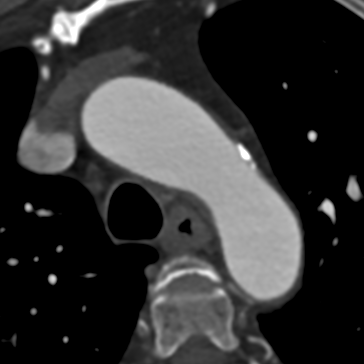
Axial CT angiography image of the upper chest.
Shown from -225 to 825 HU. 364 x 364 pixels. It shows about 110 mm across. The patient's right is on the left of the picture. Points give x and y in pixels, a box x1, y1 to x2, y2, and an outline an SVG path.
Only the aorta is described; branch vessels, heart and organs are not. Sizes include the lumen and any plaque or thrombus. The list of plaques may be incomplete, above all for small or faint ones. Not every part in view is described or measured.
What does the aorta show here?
[{"segment": "aortic arch", "location": "outline M119 78L147 80L180 93L199 106L228 140H240L251 149L258 170L289 209L298 229V267L284 292L255 296L232 276L217 218L199 194L135 172L90 143L83 129L86 102L97 89Z", "finding": "no aneurysm, dissection or stenosis", "size": "seen along its length, about 27 mm in width", "calcified plaque": "(x=245, y=155)"}]